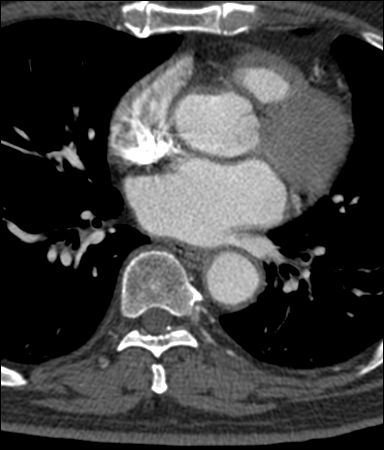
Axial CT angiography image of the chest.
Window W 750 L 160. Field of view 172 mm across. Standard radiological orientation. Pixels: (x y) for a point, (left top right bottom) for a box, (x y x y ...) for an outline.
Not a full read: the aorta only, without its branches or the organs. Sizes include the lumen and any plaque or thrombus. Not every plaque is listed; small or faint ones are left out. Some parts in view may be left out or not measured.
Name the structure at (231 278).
Lumen of the descending aorta.
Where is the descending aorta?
(201 248 261 308).
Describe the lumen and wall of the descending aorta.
Lumen: outline (227 252 236 252 247 257 257 273 254 290 240 302 222 302 216 299 207 287 206 273 210 263).
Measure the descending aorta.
28 x 27 mm.
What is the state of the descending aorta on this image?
Single lumen, without aneurysm or stenosis.